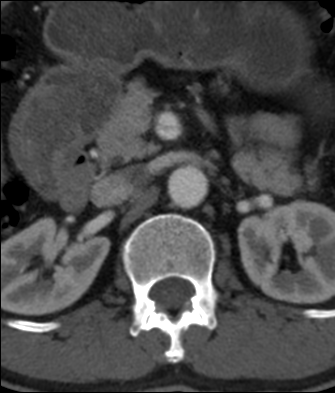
Axial CT angiogram image of the abdomen.
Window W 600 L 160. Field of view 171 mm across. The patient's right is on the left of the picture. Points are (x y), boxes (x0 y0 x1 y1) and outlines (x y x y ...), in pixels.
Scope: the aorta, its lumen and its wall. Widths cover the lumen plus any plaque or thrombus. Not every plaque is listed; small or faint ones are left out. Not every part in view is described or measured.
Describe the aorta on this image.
Abdominal aorta (169 168 205 206): normal, diameter about 20 mm.